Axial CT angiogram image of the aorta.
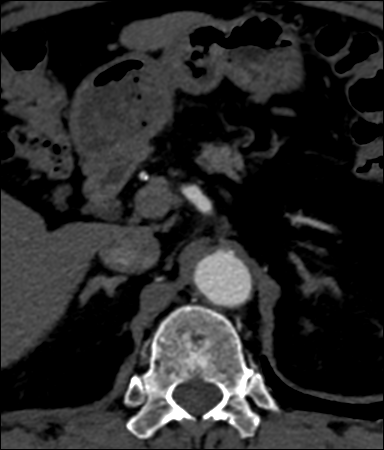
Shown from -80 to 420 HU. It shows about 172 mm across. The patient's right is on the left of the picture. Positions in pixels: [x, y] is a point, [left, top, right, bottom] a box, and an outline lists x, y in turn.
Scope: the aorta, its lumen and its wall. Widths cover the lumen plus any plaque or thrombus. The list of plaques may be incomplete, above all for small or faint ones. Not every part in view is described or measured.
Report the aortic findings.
Aorta [195, 251, 249, 305]: not aneurysmal, dissected or narrowed, about 22 mm wide, cut at a slant. Contrast-filled lumen: near 250 HU.